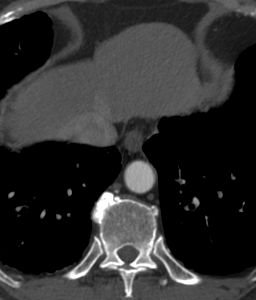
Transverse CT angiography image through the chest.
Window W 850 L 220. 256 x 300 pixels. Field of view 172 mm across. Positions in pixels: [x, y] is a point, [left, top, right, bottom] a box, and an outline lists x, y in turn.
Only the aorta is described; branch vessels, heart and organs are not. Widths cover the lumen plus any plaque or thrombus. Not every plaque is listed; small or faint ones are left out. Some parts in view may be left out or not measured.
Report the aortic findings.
Descending aorta outline [135, 162, 146, 164, 151, 170, 152, 183, 144, 191, 133, 190, 127, 184, 127, 169]: no aneurysm, dissection or stenosis, diameter about 19 mm. Contrast-filled lumen: near 340 HU.